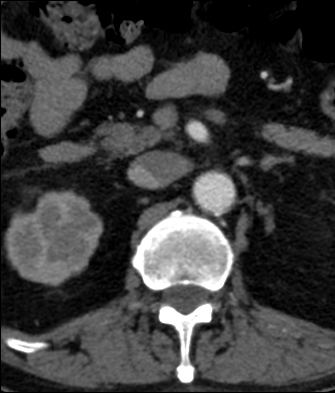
Transverse CT angiography image through the abdomen.
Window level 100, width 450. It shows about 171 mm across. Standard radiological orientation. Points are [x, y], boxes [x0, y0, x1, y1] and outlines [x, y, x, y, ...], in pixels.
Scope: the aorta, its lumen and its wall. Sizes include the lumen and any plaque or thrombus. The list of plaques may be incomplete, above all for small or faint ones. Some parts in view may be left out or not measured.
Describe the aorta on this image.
Abdominal aorta: outline [207, 174, 221, 174, 232, 185, 231, 202, 219, 211, 204, 207, 195, 194, 195, 184]
- finding: not aneurysmal, dissected or narrowed
- size: 20 x 19 mm